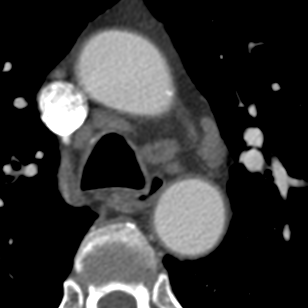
Axial CT angiogram image of the chest.
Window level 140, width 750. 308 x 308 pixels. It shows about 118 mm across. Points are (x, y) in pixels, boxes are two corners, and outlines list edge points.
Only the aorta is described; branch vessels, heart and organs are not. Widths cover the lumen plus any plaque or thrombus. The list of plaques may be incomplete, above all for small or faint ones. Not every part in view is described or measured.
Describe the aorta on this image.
[{"segment": "ascending aorta", "location": "(80, 31)-(170, 112)", "finding": "no aneurysm, dissection or stenosis", "size": "short axis about 29 mm (oblique cut)"},
{"segment": "descending thoracic aorta", "location": "(153, 178)-(231, 255)", "finding": "single lumen, without aneurysm or stenosis", "size": "diameter about 30 mm", "lumen": "about 290 HU", "non-calcified plaque or thrombus": "outline (223, 196) (231, 209) (231, 223) (224, 239) (219, 242) (218, 235) (223, 227), along the left wall, about 10 HU"}]